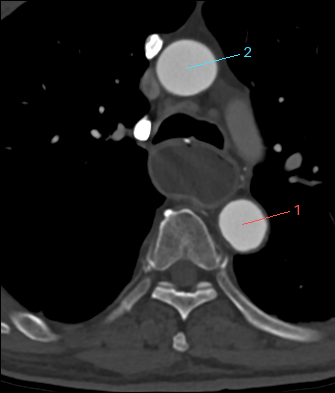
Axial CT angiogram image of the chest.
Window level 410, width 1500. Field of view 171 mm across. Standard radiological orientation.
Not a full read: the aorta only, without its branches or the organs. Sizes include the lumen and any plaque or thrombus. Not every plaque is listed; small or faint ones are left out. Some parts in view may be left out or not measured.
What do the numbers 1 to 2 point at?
1. Patent lumen of the descending thoracic aorta.
2. Patent lumen of the ascending aorta.
No aneurysm, dissection or stenosis here.